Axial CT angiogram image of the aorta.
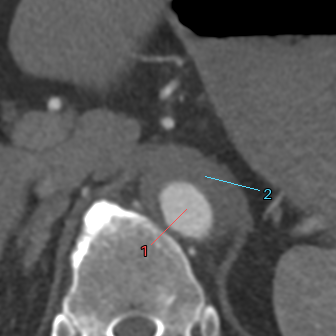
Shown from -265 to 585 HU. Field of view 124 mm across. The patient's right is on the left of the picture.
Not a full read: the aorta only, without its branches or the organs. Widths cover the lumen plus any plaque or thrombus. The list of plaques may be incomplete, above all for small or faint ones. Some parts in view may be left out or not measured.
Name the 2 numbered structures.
1. Lumen of the aorta.
2. Wall thickening in the aorta.
Non-enhancing wall thickening of the aorta.